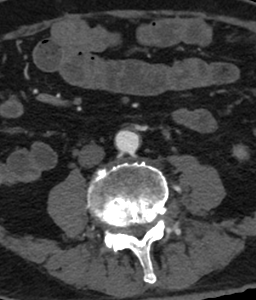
Axial CT angiogram image of the abdomen.
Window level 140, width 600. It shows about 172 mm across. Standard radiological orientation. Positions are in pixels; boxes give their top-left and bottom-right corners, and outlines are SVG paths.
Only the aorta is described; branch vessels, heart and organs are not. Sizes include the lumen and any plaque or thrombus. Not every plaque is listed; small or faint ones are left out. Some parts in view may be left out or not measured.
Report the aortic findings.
Abdominal aorta x1=114 y1=124 x2=143 y2=153: no aneurysm, dissection or stenosis, short axis about 18 mm (oblique cut). Lumen: (x=127, y=141).